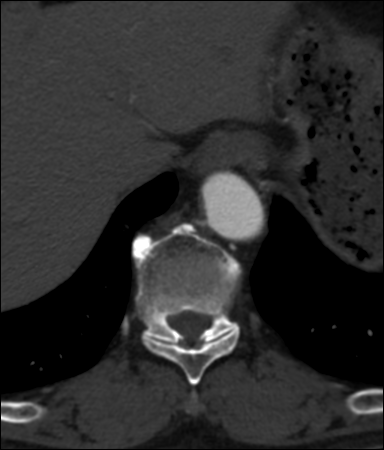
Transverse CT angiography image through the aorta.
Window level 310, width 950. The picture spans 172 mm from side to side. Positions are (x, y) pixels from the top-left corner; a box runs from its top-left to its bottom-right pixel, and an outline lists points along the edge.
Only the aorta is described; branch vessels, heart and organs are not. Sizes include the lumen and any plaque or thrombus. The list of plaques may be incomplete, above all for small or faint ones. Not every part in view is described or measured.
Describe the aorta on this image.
[{"segment": "aorta", "location": "(200, 173)-(266, 240)", "finding": "no aneurysm, dissection or stenosis", "size": "short axis about 26 mm (oblique cut)", "lumen": "near 440 HU"}]